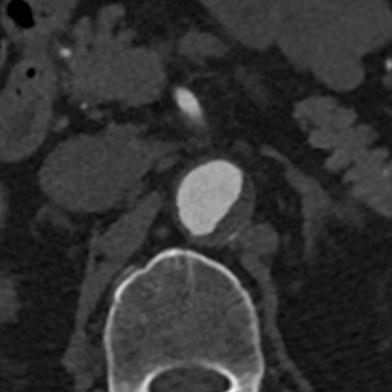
Axial CT angiogram image of the aorta.
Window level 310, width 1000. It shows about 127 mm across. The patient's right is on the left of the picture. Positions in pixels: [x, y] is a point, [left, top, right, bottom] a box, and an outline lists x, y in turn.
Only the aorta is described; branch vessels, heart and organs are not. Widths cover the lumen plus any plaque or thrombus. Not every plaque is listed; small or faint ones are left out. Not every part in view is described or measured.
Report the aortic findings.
Aorta outline [212, 161, 234, 165, 250, 190, 248, 213, 233, 236, 194, 234, 179, 213, 177, 194, 183, 180, 196, 167]: not aneurysmal, dissected or narrowed, 25 x 24 mm. Lumen: outline [212, 161, 225, 161, 240, 171, 240, 190, 210, 232, 194, 234, 181, 219, 177, 194, 183, 180, 194, 169]. Non-calcified wall material: outline [242, 181, 246, 181, 250, 190, 246, 217, 233, 230, 214, 234, 216, 223, 237, 198], on the left posterior side, near 40 HU.